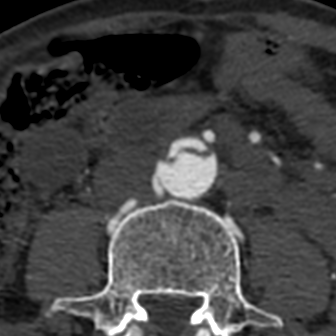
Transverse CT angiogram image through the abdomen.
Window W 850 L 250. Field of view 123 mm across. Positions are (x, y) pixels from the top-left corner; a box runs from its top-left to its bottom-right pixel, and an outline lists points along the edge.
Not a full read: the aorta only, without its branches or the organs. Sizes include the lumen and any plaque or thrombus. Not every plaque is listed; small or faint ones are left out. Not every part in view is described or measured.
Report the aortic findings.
Abdominal aorta (156, 138)-(215, 198): dissection, with two lumens, about 22 mm across. True lumen: (177, 147), on the anterior side, about 490 HU. False lumen: outline (185, 152) (211, 157) (215, 162) (213, 181) (196, 198) (180, 198) (171, 194) (156, 174) (156, 166) (161, 161) (173, 162), near 500 HU.